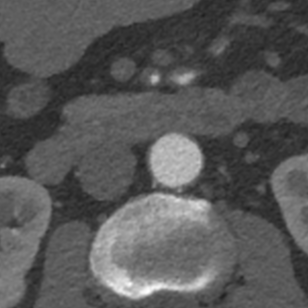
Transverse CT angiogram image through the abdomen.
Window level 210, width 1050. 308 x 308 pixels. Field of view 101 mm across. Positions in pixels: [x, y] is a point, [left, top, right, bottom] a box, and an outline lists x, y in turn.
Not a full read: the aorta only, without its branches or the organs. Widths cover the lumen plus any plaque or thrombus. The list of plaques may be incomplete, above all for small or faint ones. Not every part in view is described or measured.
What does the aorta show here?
Abdominal aorta outline [164, 135, 187, 137, 200, 150, 202, 166, 187, 183, 164, 185, 152, 171, 152, 145]: not aneurysmal, dissected or narrowed, 17 x 17 mm. Contrast-filled lumen: near 420 HU.